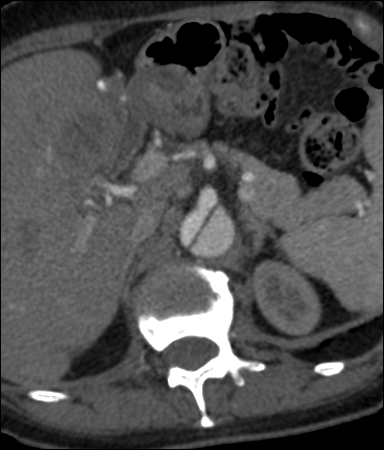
Axial CT angiogram image of the abdomen.
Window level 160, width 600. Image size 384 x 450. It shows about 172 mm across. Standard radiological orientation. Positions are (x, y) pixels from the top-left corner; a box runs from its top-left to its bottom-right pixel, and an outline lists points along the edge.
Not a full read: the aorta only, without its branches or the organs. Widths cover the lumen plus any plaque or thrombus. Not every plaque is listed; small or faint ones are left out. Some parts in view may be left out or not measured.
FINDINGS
Abdominal aorta (182, 207)-(231, 254): dissection, with two lumens, 23 x 21 mm. True lumen: outline (201, 207) (208, 207) (207, 214) (194, 236) (185, 244) (182, 241) (183, 222) (189, 222) (192, 219) (189, 215), on the right anterior side, near 260 HU. False lumen: outline (216, 210) (221, 210) (230, 221) (231, 242) (218, 254) (195, 254) (192, 248), along the left posterior wall, near 210 HU.
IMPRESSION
Dissection of the abdominal aorta.